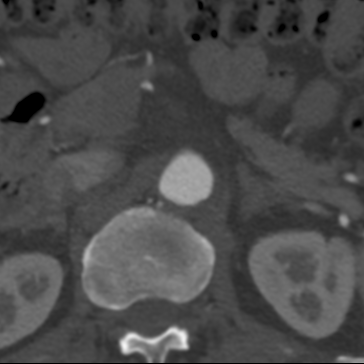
CT angiogram of the abdomen, axial slice.
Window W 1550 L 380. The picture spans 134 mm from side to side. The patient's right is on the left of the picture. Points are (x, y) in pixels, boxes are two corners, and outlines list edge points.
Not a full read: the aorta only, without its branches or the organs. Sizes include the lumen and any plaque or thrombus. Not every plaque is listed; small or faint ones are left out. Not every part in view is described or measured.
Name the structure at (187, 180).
Lumen of the abdominal aorta.
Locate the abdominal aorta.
(159, 155)-(219, 214).
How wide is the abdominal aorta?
Measuring 22 by 22 mm.
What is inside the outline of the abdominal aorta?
Lumen: (187, 180). Non-calcified wall material: outline (215, 179) (219, 181) (217, 197) (202, 212) (178, 214) (164, 203) (166, 199) (178, 206) (194, 206) (209, 197), on the left posterior side, about 40 HU.
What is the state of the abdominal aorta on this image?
Single lumen, without aneurysm or stenosis.